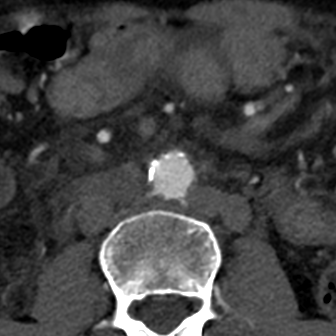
CT angiogram of the abdomen, axial slice.
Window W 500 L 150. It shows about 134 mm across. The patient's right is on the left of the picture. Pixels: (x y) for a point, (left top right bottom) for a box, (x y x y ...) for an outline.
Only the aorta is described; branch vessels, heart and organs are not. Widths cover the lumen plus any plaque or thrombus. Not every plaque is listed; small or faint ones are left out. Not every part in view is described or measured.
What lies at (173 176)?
Contrast-filled lumen of the abdominal aorta.
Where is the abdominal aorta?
Outline (170 152 182 152 191 167 189 193 186 196 166 198 148 179 150 164 162 153).
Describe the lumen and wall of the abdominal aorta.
Contrast-filled lumen: near 240 HU. Calcified plaque: (151 171), on the right side; (167 156), along the anterior wall; (181 154), on the left anterior side.
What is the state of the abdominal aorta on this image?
Not aneurysmal, dissected or narrowed.
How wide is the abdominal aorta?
About 18 mm across.